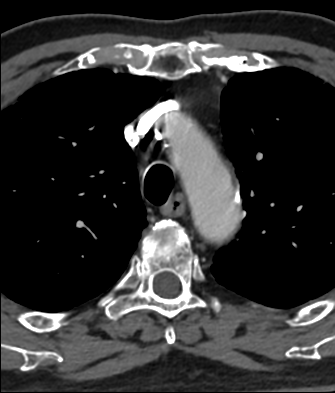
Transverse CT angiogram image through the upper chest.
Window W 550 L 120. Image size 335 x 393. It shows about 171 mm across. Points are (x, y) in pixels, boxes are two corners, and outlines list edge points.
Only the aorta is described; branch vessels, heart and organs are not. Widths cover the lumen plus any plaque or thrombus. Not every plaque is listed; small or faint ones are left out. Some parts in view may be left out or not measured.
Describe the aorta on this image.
Aortic arch outline (178, 114) (190, 115) (207, 131) (239, 181) (236, 206) (239, 231) (225, 243) (214, 243) (205, 239) (197, 231) (195, 228) (197, 218) (187, 192) (185, 177) (166, 160) (165, 143) (173, 134): no aneurysm, dissection or stenosis, seen along its length, about 26 mm in width. Lumen: outline (178, 114) (192, 124) (201, 141) (216, 153) (230, 177) (232, 190) (228, 199) (235, 204) (237, 221) (224, 236) (210, 236) (195, 223) (197, 218) (181, 171) (183, 168) (176, 166) (174, 148) (170, 144). Non-calcified plaque or thrombus: outline (169, 145) (173, 148) (174, 168) (166, 160) (166, 150); outline (237, 222) (239, 231) (225, 243) (214, 243) (207, 240) (195, 228) (198, 225) (206, 236) (224, 237) (233, 230); outline (195, 122) (211, 136) (235, 173) (239, 181) (237, 190) (232, 189) (231, 177) (217, 153) (195, 130) (193, 126). Calcified plaque: (166, 145); (237, 197).